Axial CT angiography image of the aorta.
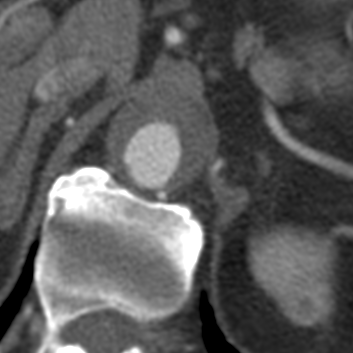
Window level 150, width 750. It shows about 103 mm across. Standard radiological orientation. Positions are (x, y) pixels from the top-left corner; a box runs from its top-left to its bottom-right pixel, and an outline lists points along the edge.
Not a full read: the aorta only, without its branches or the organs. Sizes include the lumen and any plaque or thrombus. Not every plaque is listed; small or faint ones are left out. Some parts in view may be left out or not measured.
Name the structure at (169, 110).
Wall thickening in the aorta.
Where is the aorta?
Outline (141, 92) (175, 92) (185, 97) (206, 121) (206, 152) (199, 173) (169, 192) (145, 192) (129, 183) (117, 171) (108, 146) (115, 115).
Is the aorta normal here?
Non-enhancing wall thickening beside a narrowed lumen.
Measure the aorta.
Diameter about 29 mm.
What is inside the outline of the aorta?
Patent lumen: outline (157, 122) (168, 124) (176, 134) (178, 162) (161, 186) (141, 186) (124, 155) (133, 136), on the right posterior side, 35% of the cross-section, about 290 HU. Wall thickening: (169, 110), around most of the circumference.